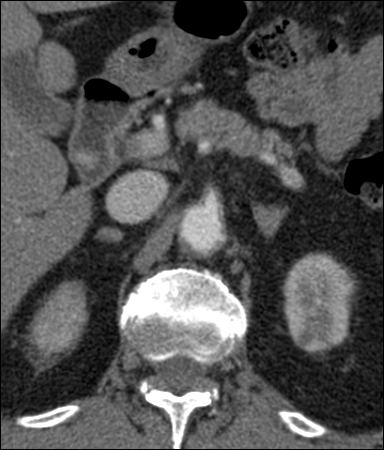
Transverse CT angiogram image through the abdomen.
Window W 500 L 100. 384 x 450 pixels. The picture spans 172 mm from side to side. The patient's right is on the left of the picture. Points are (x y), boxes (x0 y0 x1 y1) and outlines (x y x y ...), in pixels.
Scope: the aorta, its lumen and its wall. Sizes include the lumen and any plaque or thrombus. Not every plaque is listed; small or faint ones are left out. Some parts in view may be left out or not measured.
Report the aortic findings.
Abdominal aorta: (183 207 219 248)
- finding: no aneurysm, dissection or stenosis
- size: 19 x 16 mm
- lumen: about 220 HU